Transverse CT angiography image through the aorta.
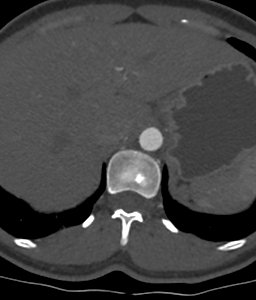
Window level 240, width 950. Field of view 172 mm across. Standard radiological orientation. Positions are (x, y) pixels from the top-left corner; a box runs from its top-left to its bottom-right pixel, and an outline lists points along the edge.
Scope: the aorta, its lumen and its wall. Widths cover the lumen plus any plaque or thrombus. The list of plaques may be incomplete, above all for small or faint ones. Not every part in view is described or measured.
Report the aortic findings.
[{"segment": "aorta", "location": "(140, 129)-(161, 149)", "finding": "unremarkable", "size": "15 x 14 mm", "patent lumen": "near 410 HU"}]